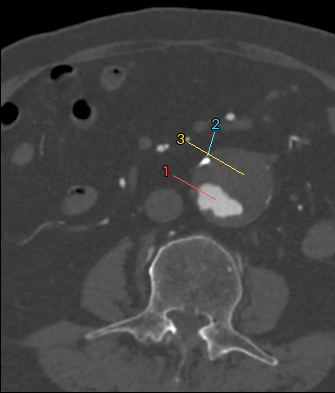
Transverse CT angiography image through the abdomen.
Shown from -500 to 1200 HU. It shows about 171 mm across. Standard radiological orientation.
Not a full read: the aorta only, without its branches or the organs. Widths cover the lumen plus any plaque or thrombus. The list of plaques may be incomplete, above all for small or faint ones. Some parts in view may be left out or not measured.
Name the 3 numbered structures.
1. Lumen of the abdominal aorta.
2. Calcified plaque in the abdominal aorta.
3. Non-calcified wall material in the abdominal aorta.
Aneurysm of the abdominal aorta. Calcified and non-calcified wall material.